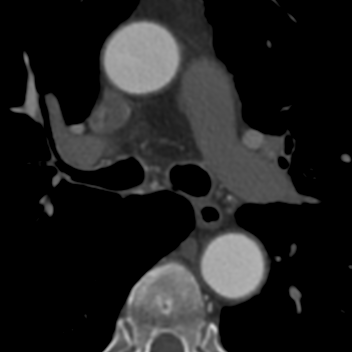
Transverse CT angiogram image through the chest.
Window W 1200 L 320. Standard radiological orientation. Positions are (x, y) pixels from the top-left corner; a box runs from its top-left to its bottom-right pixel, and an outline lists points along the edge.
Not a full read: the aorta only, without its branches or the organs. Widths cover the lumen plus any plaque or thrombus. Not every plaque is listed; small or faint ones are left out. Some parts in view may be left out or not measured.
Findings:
Ascending aorta (106, 24)-(177, 92): single lumen, without aneurysm or stenosis. Patent lumen: about 470 HU.
Descending thoracic aorta (203, 235)-(262, 297): not aneurysmal, dissected or narrowed. Patent lumen: about 520 HU.
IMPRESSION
No aneurysm, dissection or stenosis here.